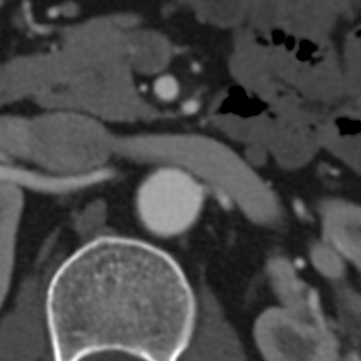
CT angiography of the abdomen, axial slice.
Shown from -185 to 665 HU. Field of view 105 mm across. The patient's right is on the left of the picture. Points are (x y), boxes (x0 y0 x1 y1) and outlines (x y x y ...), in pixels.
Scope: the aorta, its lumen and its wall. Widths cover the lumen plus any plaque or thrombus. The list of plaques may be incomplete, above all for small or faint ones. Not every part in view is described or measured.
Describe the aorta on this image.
Abdominal aorta (137 169 201 232): no aneurysm, dissection or stenosis, diameter about 19 mm. Lumen: near 360 HU.